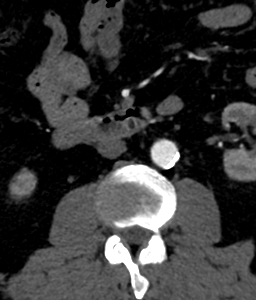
Transverse CT angiography image through the abdomen.
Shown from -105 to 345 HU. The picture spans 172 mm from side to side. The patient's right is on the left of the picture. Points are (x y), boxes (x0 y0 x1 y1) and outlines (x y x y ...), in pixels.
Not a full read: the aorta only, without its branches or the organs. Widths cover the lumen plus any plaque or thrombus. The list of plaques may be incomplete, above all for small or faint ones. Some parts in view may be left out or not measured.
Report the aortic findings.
Abdominal aorta (152 140 178 168): not aneurysmal, dissected or narrowed, diameter about 18 mm. Patent lumen: outline (162 140 171 142 176 148 171 155 173 157 170 158 167 163 160 166 152 158 152 148 157 142). Calcified plaque: (171 164), on the left posterior side.